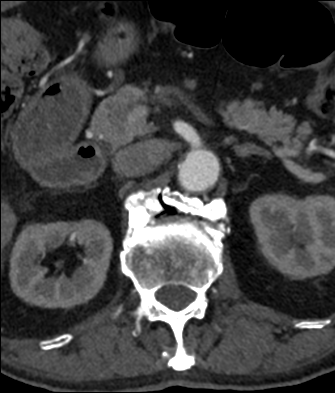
Axial CT angiography image of the abdomen.
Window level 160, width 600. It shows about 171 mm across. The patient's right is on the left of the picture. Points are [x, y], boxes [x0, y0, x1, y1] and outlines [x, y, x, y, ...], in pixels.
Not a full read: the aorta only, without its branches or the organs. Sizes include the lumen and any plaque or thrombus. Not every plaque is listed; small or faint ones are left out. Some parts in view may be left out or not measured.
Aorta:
Abdominal aorta [176, 147, 219, 192]: not aneurysmal, dissected or narrowed, measuring 24 by 21 mm.
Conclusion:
No aneurysm, dissection or stenosis here.